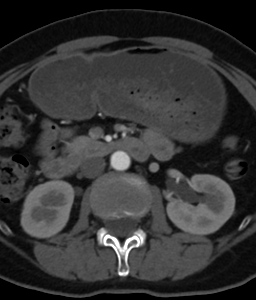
Axial CT angiography image of the abdomen.
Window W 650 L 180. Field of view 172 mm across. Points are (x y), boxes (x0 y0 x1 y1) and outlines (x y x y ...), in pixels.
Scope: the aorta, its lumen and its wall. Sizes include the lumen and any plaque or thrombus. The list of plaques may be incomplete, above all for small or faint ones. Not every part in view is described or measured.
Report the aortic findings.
Abdominal aorta (111 151 129 169): not aneurysmal, dissected or narrowed, diameter about 13 mm. Lumen: near 330 HU.